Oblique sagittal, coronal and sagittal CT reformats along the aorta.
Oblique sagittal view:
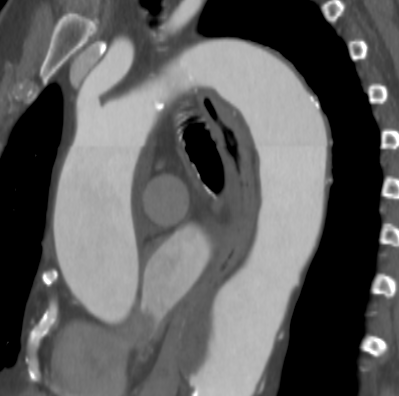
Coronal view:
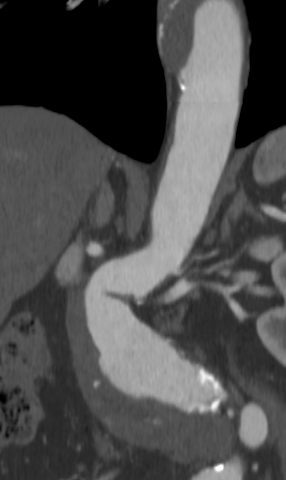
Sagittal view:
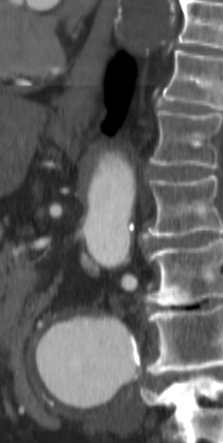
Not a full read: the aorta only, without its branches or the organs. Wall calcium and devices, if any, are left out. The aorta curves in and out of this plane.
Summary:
Contrast-enhanced, arterial phase. Taken as a whole, the scan shows an aortic aneurysm.